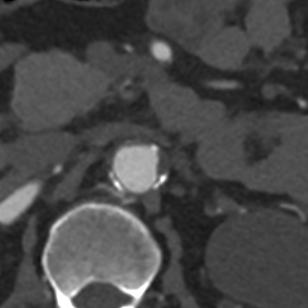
CT angiography of the abdomen, axial slice.
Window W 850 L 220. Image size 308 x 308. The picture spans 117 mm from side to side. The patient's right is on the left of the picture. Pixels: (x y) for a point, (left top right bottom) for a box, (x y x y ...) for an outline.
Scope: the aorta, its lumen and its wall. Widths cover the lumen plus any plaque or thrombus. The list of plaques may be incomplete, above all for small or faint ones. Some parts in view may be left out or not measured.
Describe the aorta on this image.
Abdominal aorta (109 142 168 194): single lumen, without aneurysm or stenosis, measuring 23 by 20 mm. Lumen: (136 168), near 370 HU. Non-calcified plaque or thrombus: outline (159 155 163 155 166 162 166 173 160 177 157 176), on the left side. Calcified plaque: (117 184), on the right posterior side; (162 178), on the left posterior side.